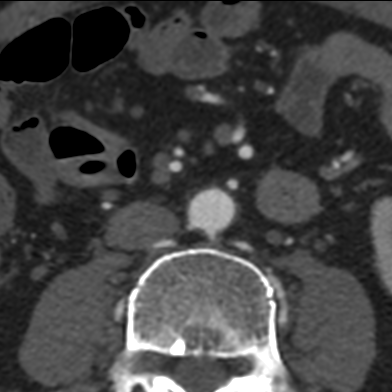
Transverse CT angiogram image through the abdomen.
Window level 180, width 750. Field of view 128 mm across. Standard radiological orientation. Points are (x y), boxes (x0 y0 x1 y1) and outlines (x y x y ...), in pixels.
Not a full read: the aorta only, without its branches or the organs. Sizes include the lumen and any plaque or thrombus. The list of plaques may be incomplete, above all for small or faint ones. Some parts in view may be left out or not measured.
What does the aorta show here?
[{"segment": "abdominal aorta", "location": "outline (209 190 225 194 232 203 230 219 215 230 205 230 190 219 192 201)", "finding": "not aneurysmal, dissected or narrowed", "size": "about 14 mm across"}]